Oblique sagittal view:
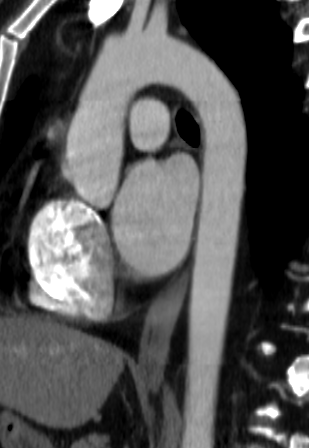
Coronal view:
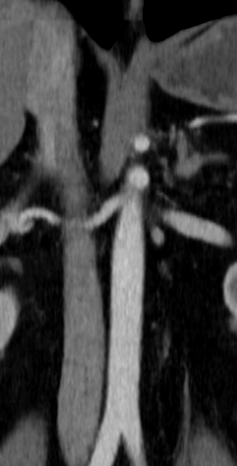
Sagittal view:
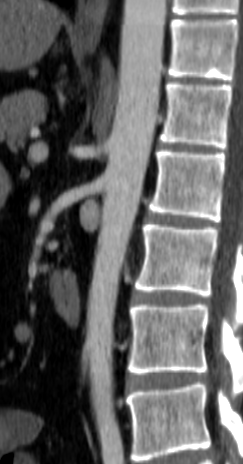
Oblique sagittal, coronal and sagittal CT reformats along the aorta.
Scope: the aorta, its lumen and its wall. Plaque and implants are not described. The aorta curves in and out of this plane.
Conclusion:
Arterial phase. Attenuation in the aorta is near 230 HU. Normal aorta; the patient is younger than 30.